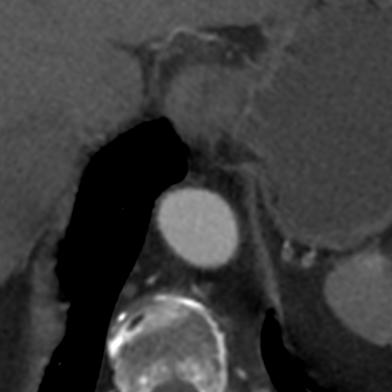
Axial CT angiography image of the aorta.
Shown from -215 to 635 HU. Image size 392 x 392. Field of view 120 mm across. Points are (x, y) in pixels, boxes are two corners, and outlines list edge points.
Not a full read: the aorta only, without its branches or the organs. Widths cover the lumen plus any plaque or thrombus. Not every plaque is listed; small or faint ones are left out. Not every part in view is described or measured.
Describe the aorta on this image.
Aorta (160, 190)-(236, 262): not aneurysmal, dissected or narrowed, short axis about 20 mm (oblique cut).